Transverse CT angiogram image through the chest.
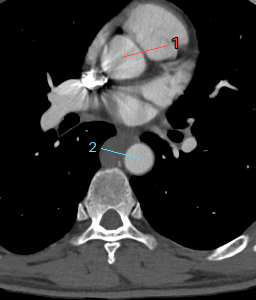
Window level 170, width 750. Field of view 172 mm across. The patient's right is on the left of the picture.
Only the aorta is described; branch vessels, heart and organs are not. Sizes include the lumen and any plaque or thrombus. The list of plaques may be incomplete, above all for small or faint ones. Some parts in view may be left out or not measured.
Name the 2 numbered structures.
1. Patent lumen of the proximal ascending aorta.
2. Patent lumen of the descending thoracic aorta.
No aneurysm, dissection or stenosis here.